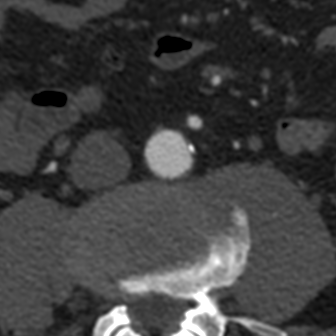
Transverse CT angiogram image through the abdomen.
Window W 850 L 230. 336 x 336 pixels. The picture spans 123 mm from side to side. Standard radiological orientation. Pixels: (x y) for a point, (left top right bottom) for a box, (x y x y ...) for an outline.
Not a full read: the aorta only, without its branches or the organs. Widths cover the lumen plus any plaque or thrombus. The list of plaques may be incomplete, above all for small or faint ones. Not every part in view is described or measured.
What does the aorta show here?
[{"segment": "abdominal aorta", "location": "(148 133 189 176)", "finding": "no aneurysm, dissection or stenosis", "size": "measuring 16 by 15 mm", "lumen": "near 350 HU"}]